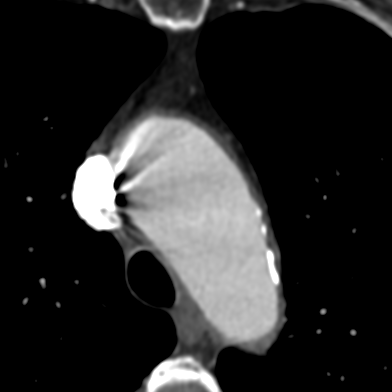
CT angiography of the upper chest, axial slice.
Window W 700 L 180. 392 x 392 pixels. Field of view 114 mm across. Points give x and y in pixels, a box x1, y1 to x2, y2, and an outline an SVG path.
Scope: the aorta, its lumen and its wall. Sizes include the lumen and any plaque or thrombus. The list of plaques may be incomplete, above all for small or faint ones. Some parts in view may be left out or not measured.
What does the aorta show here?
Aortic arch: x1=117 y1=117 x2=279 y2=341
- finding: no aneurysm, dissection or stenosis
- size: seen along its length, about 32 mm in width
- lumen: near 340 HU
- wall calcification: (x=270, y=255)